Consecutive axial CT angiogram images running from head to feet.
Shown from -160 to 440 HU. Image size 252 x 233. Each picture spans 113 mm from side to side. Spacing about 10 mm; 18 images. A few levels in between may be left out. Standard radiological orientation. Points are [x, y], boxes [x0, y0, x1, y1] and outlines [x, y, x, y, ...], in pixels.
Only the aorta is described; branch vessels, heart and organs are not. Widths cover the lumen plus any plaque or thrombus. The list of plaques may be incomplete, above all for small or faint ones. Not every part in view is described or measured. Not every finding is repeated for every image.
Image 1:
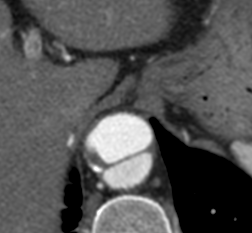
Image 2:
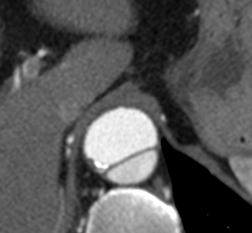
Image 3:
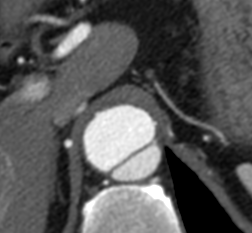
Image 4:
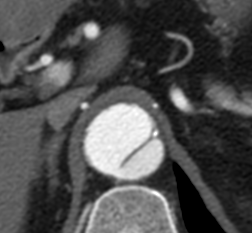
Image 4. Aorta [85, 103, 163, 179]: dissection, with two lumens, diameter about 35 mm. True lumen: [145, 161], along the left posterior wall. False lumen: [114, 134], on the right anterior side, near 390 HU.
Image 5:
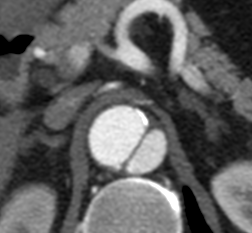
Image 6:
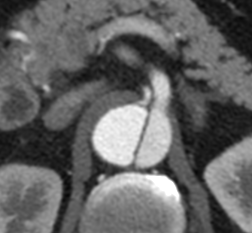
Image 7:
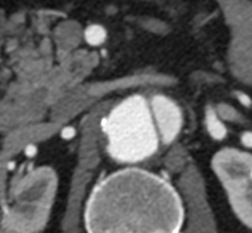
Image 5. Aorta [88, 103, 166, 176]: dissection, with two lumens, measuring 36 by 30 mm. True lumen: [151, 152], on the left posterior side. False lumen: [112, 136], along the right anterior wall, about 380 HU.
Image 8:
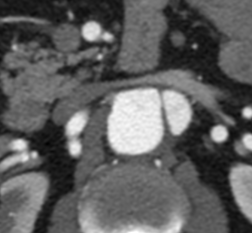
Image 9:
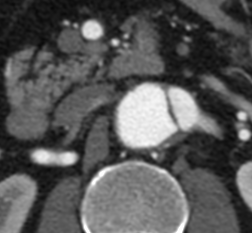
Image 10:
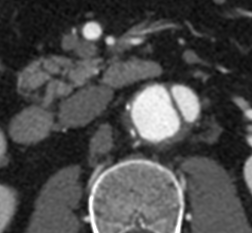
Image 8. Abdominal aorta [106, 88, 191, 156]: dissection, with two lumens, measuring 41 by 29 mm. True lumen: [177, 110], on the left side. False lumen: [135, 124], on the right side, near 390 HU.
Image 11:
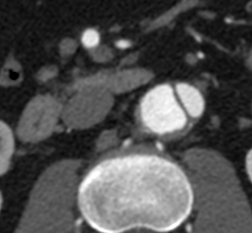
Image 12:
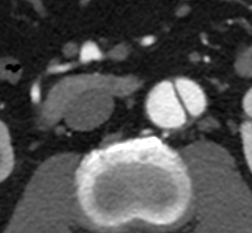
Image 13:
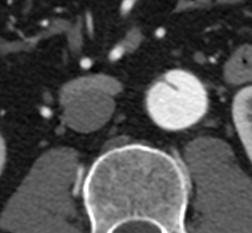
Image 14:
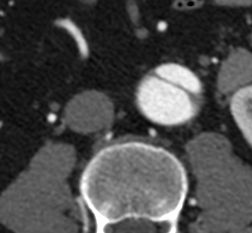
Image 12. Abdominal aorta [146, 78, 205, 129]: dissection, 28 x 22 mm. True lumen: [193, 96], on the left anterior side. False lumen: [164, 108], along the right wall, about 380 HU.
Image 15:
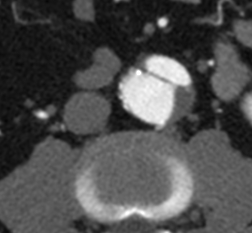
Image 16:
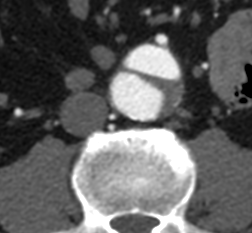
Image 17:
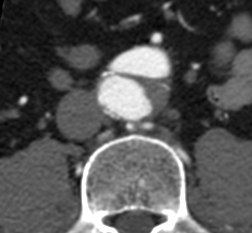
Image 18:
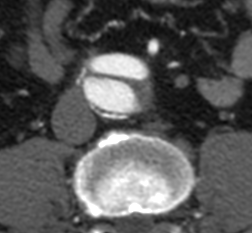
Image 17. Abdominal aorta [95, 46, 171, 129]: dissected, with a true and a false lumen, short axis about 32 mm (oblique cut). True lumen: [147, 62], on the anterior side. False lumen: [122, 96], on the right posterior side, about 380 HU. Non-calcified wall material: [159, 96], on the left side.
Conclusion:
Dissection of the aorta, seen from images 1 to 18, widest on image 4 (short axis about 33 mm).